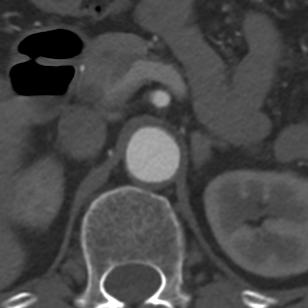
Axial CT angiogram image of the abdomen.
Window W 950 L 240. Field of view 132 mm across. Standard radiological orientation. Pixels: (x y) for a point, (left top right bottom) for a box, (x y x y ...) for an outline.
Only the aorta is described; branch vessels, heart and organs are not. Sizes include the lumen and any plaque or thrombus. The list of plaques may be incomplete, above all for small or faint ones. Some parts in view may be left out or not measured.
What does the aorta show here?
Abdominal aorta: outline (144 126 165 131 179 148 179 164 174 174 166 180 140 180 128 170 125 158 128 142 131 136)
- finding: not aneurysmal, dissected or narrowed
- size: 25 x 23 mm